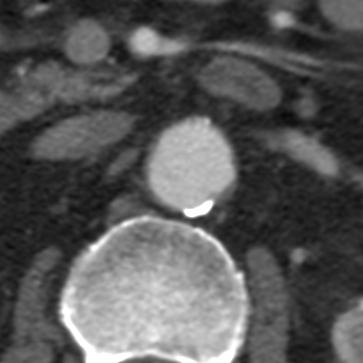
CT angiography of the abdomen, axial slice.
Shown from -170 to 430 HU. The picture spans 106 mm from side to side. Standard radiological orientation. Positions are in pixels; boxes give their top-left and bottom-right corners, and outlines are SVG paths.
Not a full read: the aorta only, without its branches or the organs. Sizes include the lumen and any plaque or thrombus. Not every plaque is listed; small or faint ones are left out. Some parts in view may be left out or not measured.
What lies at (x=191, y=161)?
Patent lumen of the abdominal aorta.
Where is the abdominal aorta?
x1=147 y1=113 x2=236 y2=215.
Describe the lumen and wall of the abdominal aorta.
Patent lumen: near 260 HU. Calcified plaque: (x=203, y=209), along the posterior wall.
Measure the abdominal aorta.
About 27 mm across.
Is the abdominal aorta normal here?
Mild dilatation; no dissection or stenosis.